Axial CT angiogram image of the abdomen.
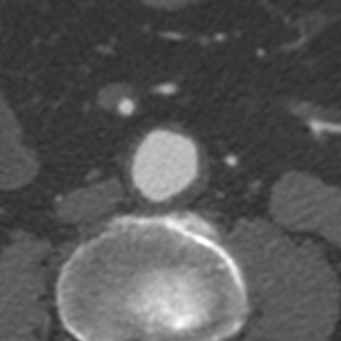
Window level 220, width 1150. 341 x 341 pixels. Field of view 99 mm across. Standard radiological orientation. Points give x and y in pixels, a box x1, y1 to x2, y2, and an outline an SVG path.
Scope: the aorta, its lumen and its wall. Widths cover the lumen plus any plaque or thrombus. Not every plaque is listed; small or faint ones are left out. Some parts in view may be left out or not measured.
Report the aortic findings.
Abdominal aorta: x1=127 y1=130 x2=207 y2=215
- finding: not aneurysmal, dissected or narrowed
- size: diameter about 24 mm
- contrast-filled lumen: outline M154 130L188 137L195 144L198 157V172L193 180L162 201H151L132 180L134 154Z, about 480 HU
- non-calcified plaque or thrombus: outline M199 140L207 145V184L195 196L170 212L154 215L127 193V182L131 180L151 202H162L190 186L199 172Z, on the left posterior side, near 40 HU